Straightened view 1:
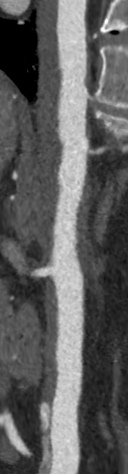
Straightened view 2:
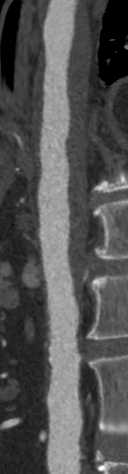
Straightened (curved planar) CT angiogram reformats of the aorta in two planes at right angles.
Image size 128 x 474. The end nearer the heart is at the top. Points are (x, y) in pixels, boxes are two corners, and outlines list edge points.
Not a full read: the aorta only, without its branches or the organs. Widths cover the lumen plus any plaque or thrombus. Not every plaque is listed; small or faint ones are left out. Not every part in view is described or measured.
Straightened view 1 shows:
Aorta from the descending thoracic part to the abdominal part (38, 0)-(90, 411): dissection. True lumen: outline (59, 0) (86, 1) (83, 85) (88, 95) (84, 135) (89, 151) (74, 226) (75, 256) (82, 274) (80, 389) (76, 405) (53, 410) (59, 309) (53, 277) (39, 271) (54, 262) (53, 233) (61, 188), about 510 HU. False lumen: (49, 98); (51, 329); (80, 225).
Abdominal aorta (41, 406)-(79, 473): single lumen, without aneurysm or stenosis.
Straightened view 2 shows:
Aorta from the descending thoracic part to the abdominal part (38, 0)-(88, 410): dissection, with two lumens. True lumen: (55, 219). False lumen: (76, 91), about 50 HU. Wall calcification: (51, 358).
Abdominal aorta (47, 407)-(82, 473): no aneurysm, dissection or stenosis.
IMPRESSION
Dissection of the descending thoracic aorta and abdominal aorta. Aortic wall calcification.